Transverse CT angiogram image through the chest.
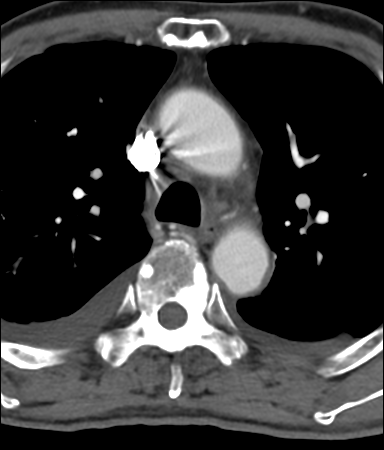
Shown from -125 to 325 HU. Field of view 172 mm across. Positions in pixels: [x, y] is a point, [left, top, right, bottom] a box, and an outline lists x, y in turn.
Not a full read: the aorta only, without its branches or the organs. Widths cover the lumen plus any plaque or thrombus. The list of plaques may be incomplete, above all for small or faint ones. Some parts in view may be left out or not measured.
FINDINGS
Ascending aorta [159, 90, 240, 174]: single lumen, without aneurysm or stenosis, about 30 mm wide, cut at a slant. Lumen: near 220 HU.
Descending thoracic aorta [213, 227, 267, 293]: single lumen, without aneurysm or stenosis, measuring 29 by 24 mm. Lumen: near 210 HU.
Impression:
No aneurysm, dissection or stenosis here.